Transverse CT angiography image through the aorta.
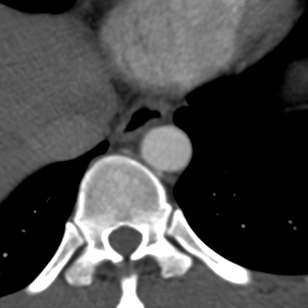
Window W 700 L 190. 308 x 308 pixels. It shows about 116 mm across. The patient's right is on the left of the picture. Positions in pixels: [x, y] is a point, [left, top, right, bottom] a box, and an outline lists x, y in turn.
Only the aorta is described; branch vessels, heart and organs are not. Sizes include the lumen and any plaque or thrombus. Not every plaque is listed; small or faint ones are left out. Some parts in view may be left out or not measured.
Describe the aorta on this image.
Aorta: [142, 127, 189, 170]
- finding: unremarkable
- size: 19 x 16 mm
- patent lumen: near 290 HU